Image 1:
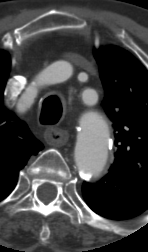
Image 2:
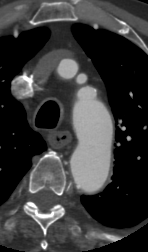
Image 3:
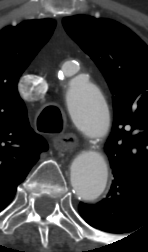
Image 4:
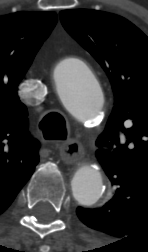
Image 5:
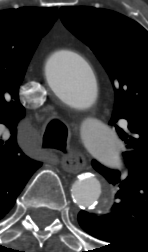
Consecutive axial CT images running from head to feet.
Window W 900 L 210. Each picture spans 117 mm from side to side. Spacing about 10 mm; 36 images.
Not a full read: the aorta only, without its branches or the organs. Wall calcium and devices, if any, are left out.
Images 1 to 5: ascending aorta, aortic arch and descending aorta.
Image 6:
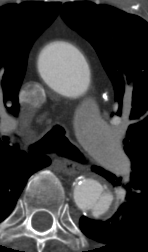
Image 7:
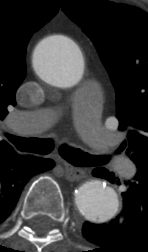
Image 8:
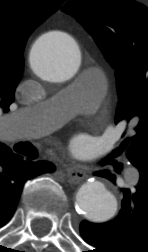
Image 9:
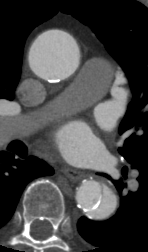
Images 6 to 9: ascending aorta and descending aorta.
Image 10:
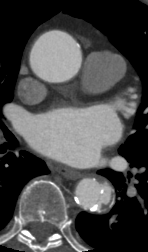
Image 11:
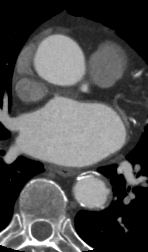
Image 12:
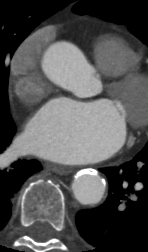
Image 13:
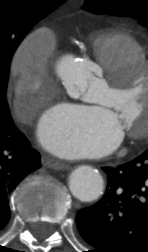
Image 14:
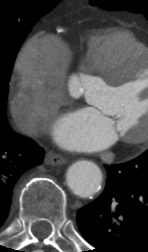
Images 10-14 pass through the ascending aorta and descending aorta.
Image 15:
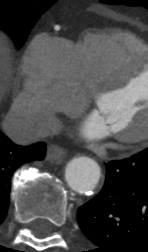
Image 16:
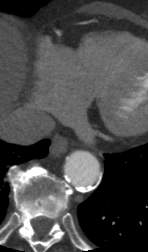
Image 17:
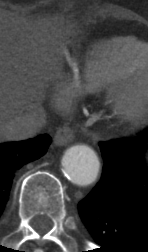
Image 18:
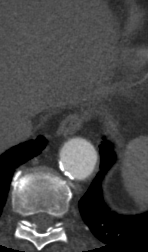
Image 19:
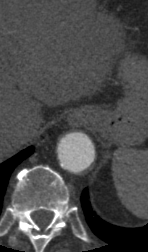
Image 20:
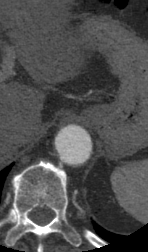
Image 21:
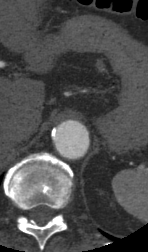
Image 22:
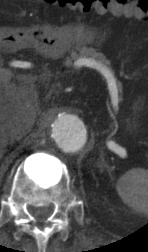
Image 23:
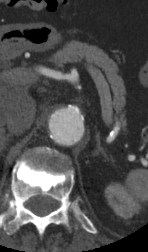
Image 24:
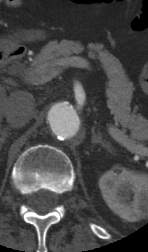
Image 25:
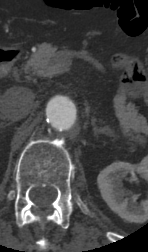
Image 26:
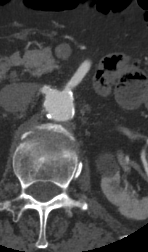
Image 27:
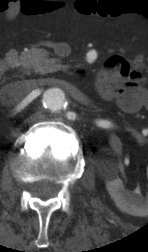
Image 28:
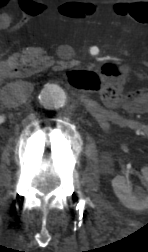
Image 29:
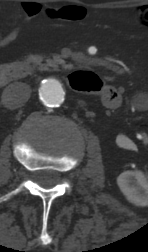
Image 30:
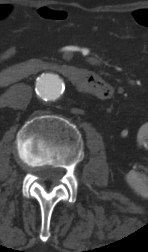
Images 26 to 30: abdominal aorta.
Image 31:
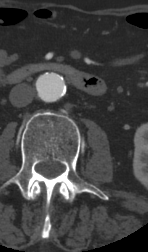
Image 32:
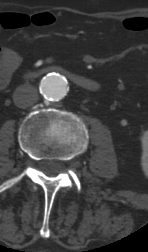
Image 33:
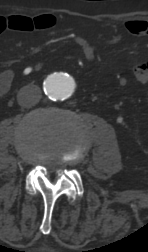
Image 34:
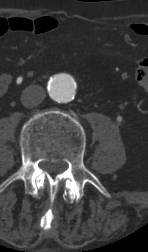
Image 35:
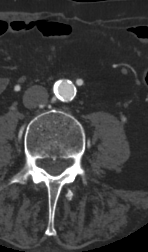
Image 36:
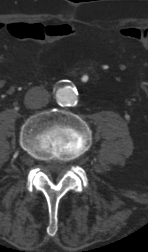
Images 31 to 36: abdominal aorta and aortic bifurcation.
Contrast-enhanced, arterial phase. Attenuation in the aorta is near 370 HU.